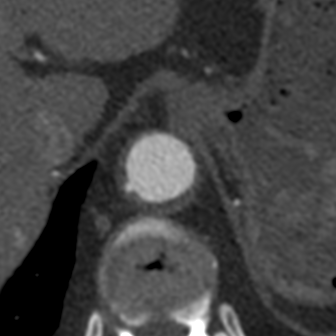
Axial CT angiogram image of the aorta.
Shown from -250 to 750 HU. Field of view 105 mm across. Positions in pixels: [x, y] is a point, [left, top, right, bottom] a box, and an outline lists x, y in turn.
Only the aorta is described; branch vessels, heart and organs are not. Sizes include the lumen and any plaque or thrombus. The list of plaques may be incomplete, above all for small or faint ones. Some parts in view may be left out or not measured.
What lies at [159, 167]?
Patent lumen of the aorta.
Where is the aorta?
[129, 137, 193, 198].
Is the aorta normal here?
Not aneurysmal, dissected or narrowed.
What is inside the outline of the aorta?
Patent lumen: about 420 HU.
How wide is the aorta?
21 x 19 mm.